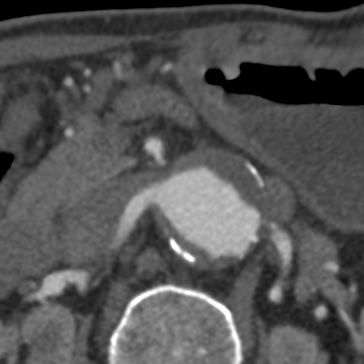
CT angiography of the abdomen, axial slice.
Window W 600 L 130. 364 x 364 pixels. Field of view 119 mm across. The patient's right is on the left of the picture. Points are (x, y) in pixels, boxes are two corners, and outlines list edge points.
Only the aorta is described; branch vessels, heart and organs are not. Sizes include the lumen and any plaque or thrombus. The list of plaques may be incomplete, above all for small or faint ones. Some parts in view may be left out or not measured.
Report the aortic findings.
[{"segment": "abdominal aorta", "location": "(155, 151)-(269, 269)", "finding": "aneurysm", "size": "about 38 mm across", "contrast-filled lumen": "outline (198, 168) (205, 168) (229, 184) (238, 197) (259, 214) (256, 238) (248, 242) (241, 255) (211, 255) (189, 241) (155, 201) (161, 182) (174, 174), near 250 HU", "non-calcified wall material": "outline (160, 214) (164, 214) (189, 242) (216, 258) (216, 262) (198, 261) (176, 241) (168, 241) (159, 224), on the right posterior side; outline (207, 151) (229, 153) (236, 160) (232, 166) (236, 170) (246, 174) (241, 166) (246, 162) (259, 175) (267, 191) (263, 199) (269, 201) (263, 232) (258, 231) (260, 214) (248, 206) (229, 183) (205, 167) (173, 172) (180, 161), on the left anterior side", "wall calcification": "(174, 245), along the right posterior wall"}]